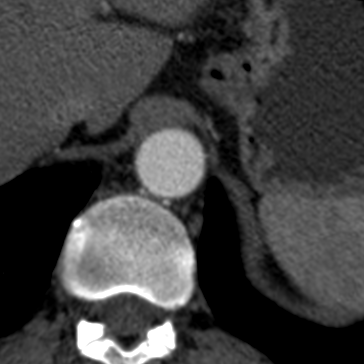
CT angiography of the aorta, axial slice.
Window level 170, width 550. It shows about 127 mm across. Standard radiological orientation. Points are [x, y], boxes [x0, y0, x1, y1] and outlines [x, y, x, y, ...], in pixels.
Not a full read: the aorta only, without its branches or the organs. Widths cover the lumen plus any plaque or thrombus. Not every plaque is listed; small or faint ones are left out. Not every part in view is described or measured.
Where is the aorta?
[138, 130, 203, 196].
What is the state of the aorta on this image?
No aneurysm, dissection or stenosis.
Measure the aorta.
Diameter about 23 mm.
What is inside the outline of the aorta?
Contrast-filled lumen: near 260 HU.